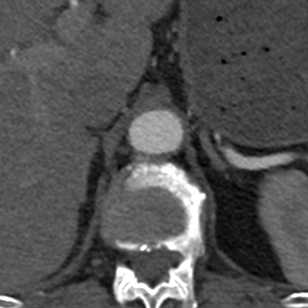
Transverse CT angiography image through the aorta.
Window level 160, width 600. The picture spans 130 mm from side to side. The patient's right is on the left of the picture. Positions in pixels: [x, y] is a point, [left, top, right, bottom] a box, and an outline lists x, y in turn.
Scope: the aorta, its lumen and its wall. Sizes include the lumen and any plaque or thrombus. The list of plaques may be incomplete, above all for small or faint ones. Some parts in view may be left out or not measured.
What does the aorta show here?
Aorta: [130, 110, 181, 160]
- finding: not aneurysmal, dissected or narrowed
- size: 23 x 21 mm
- contrast-filled lumen: about 240 HU
- non-calcified plaque or thrombus: [154, 157], on the posterior side, near 60 HU